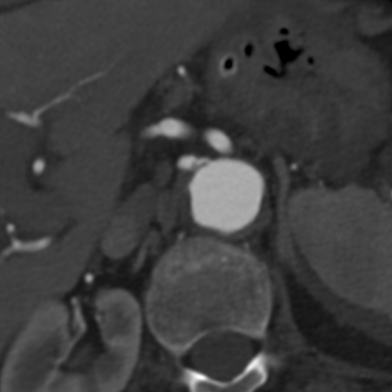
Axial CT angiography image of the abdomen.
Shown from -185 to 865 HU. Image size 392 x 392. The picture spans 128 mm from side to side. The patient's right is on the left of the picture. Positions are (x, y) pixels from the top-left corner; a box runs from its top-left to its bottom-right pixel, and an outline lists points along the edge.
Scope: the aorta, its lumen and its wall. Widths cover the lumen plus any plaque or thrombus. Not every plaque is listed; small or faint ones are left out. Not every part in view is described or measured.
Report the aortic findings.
Abdominal aorta (186, 159)-(265, 238): mild dilatation, 27 x 26 mm.